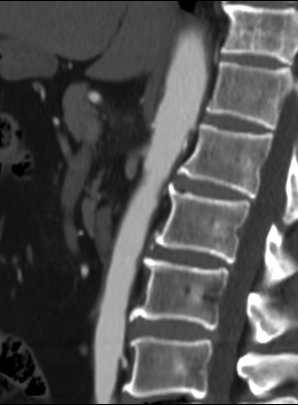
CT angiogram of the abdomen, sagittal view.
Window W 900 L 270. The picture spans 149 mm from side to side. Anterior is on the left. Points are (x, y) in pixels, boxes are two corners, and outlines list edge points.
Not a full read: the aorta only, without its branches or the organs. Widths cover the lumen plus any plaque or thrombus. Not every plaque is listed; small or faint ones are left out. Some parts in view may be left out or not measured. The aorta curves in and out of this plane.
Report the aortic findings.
Aorta from the diaphragm to the abdominal part outline (186, 31) (201, 36) (207, 74) (205, 89) (194, 127) (188, 131) (184, 148) (159, 188) (156, 205) (147, 223) (127, 298) (122, 356) (111, 389) (95, 376) (99, 308) (123, 218) (145, 176) (144, 160) (154, 131) (151, 124) (163, 99) (178, 38): not aneurysmal, dissected or narrowed, greatest width here about 20 mm.